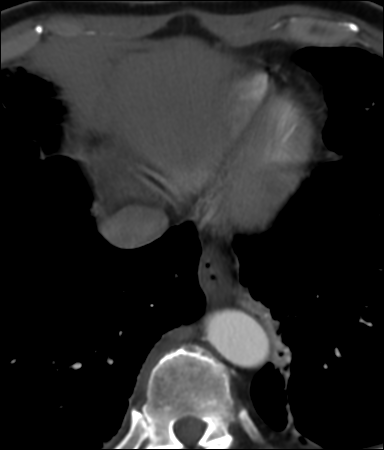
CT angiography of the chest, axial slice.
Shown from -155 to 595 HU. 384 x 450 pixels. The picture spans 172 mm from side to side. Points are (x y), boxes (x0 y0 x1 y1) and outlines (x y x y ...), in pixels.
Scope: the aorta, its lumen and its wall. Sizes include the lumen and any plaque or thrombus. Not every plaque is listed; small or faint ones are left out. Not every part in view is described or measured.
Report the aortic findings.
Descending thoracic aorta outline (225 311 242 312 263 330 267 339 267 352 260 362 254 365 235 363 209 340 210 318): unremarkable, about 21 mm wide, cut at a slant. Contrast-filled lumen: about 350 HU.